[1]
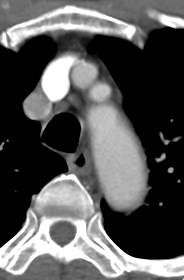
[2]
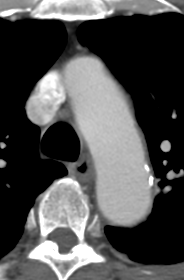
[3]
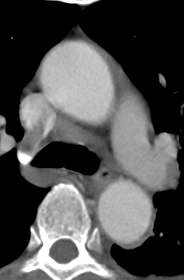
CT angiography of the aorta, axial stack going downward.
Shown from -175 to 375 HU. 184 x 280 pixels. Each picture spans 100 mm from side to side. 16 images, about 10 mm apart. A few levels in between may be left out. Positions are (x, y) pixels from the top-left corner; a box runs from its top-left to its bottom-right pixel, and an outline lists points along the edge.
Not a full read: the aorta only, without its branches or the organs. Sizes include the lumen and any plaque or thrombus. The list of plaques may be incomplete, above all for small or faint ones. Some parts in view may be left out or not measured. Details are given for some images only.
Image 1. Aortic arch (88, 83)-(143, 207): no aneurysm, dissection or stenosis, seen along its length, about 24 mm in width.
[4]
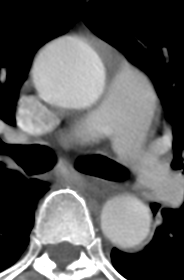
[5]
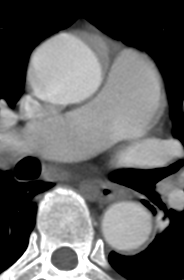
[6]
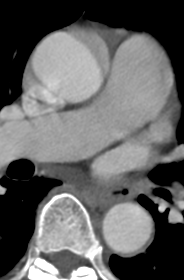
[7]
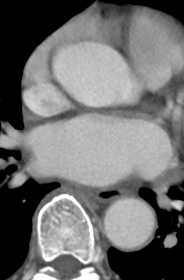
Image 6. Proximal ascending aorta (32, 28)-(107, 101): wider than usual, 41 x 40 mm. Descending thoracic aorta (103, 203)-(150, 252): single lumen, without aneurysm or stenosis, 28 x 26 mm.
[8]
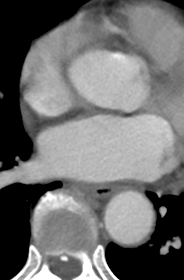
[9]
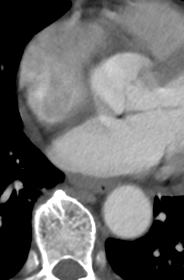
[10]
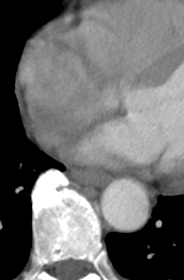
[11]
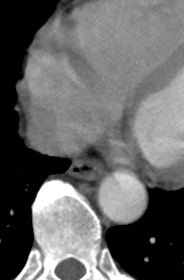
Image 8. Descending thoracic aorta (104, 190)-(153, 243): no aneurysm, dissection or stenosis, diameter about 28 mm.
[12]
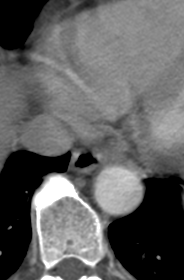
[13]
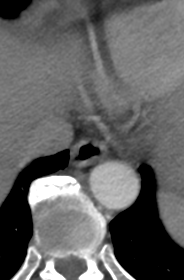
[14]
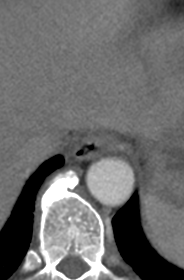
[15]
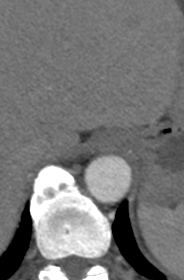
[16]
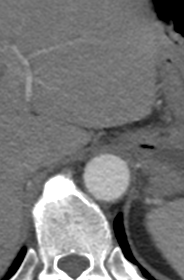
Image 15. Aorta (86, 157)-(130, 201): not aneurysmal, dissected or narrowed, about 25 mm across.
Impression:
Mild dilatation of the ascending aorta and descending thoracic aorta, seen from images 3 to 6. No dissection or stenosis on these images. Atherosclerosis, with calcified plaque and non-calcified plaque or thrombus.